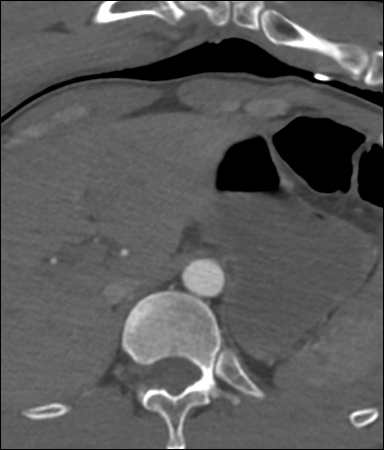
CT angiography of the aorta, axial slice.
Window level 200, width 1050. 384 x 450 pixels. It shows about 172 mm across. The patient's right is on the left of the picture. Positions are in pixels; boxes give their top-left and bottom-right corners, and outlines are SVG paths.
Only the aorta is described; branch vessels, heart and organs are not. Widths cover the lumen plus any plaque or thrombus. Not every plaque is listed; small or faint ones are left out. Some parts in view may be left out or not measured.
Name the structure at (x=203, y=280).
Lumen of the aorta.
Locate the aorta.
x1=183 y1=260 x2=222 y2=294.
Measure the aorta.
Measuring 18 by 16 mm.
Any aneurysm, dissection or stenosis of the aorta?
Unremarkable.
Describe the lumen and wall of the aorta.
Lumen: about 400 HU.